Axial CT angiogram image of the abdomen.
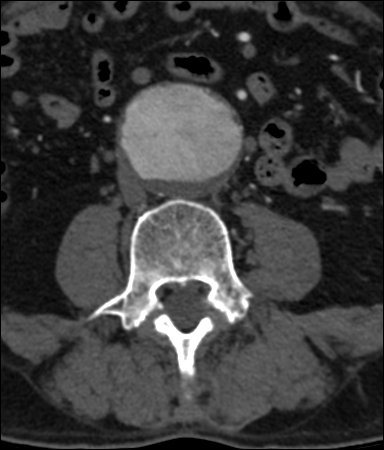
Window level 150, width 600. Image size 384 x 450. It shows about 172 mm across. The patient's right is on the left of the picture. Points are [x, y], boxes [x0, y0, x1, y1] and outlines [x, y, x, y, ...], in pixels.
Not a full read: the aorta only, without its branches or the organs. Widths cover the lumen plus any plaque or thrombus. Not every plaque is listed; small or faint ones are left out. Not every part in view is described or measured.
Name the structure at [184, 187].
Non-calcified wall material in the abdominal aorta.
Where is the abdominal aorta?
[122, 84, 243, 195].
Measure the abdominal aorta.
Measuring 55 by 50 mm.
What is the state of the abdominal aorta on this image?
Aneurysm.
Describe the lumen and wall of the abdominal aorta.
Contrast-filled lumen: near 190 HU. Non-calcified wall material: [184, 187], on the posterior side; [233, 113], on the left anterior side.